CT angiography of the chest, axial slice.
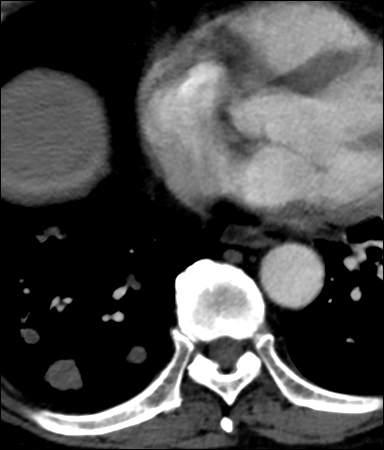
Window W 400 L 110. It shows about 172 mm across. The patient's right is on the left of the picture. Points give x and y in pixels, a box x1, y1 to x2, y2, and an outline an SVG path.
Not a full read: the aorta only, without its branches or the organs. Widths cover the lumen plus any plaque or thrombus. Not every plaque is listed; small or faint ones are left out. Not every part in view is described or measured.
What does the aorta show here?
Descending thoracic aorta outline M285 245L303 246L308 249L321 267L320 287L305 303L299 305L278 302L263 283V267L267 257Z: not aneurysmal, dissected or narrowed, about 27 mm across. Lumen: about 190 HU.